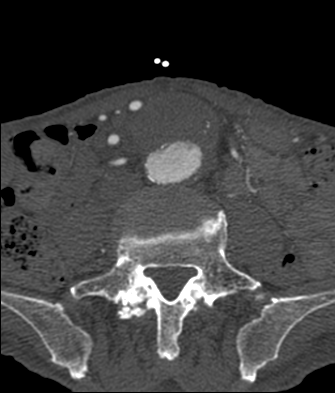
Transverse CT angiography image through the abdomen.
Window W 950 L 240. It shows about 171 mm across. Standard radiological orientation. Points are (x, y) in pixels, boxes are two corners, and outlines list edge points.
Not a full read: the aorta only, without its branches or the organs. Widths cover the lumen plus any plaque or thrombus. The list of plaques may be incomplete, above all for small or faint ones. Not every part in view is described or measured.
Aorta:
Abdominal aorta outline (169, 97) (188, 97) (205, 106) (214, 117) (218, 127) (218, 145) (214, 156) (195, 180) (183, 178) (178, 181) (155, 184) (148, 178) (144, 167) (144, 157) (139, 146) (139, 127) (145, 113) (155, 103): aneurysm, about 41 mm wide, cut at a slant. Patent lumen: outline (178, 142) (187, 144) (189, 147) (193, 144) (198, 148) (201, 154) (199, 166) (190, 176) (181, 180) (164, 184) (156, 182) (147, 172) (146, 161) (153, 152) (155, 153) (159, 149) (162, 151) (169, 145), on the posterior side. Non-calcified plaque or thrombus: (175, 120), along the anterior wall, near 50 HU. Calcified plaque: (152, 179), on the right posterior side.
Impression:
Aneurysm of the abdominal aorta. Calcified and non-calcified wall material.